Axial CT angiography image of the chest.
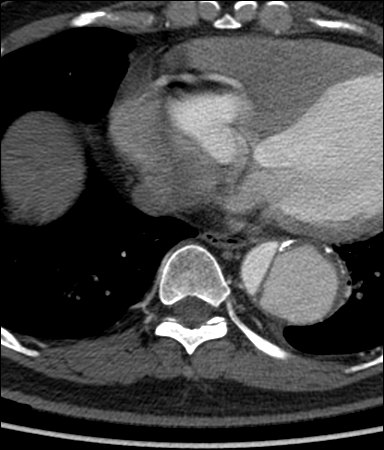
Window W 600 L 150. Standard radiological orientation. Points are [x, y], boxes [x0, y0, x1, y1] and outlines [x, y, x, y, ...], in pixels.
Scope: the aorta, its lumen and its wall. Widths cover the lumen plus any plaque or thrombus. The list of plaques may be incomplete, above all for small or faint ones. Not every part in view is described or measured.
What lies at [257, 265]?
True lumen of the descending aorta.
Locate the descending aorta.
Outline [279, 236, 293, 236, 297, 243, 311, 245, 330, 262, 335, 270, 338, 279, 335, 297, 330, 308, 317, 320, 293, 323, 284, 317, 272, 314, 251, 298, 243, 284, 240, 272, 249, 251, 260, 243, 273, 242].
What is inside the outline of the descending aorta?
True lumen: [257, 265], on the right anterior side, about 290 HU. False lumen: outline [303, 245, 311, 245, 330, 262, 335, 270, 338, 285, 330, 308, 320, 318, 305, 323, 293, 323, 288, 314, 285, 317, 279, 317, 264, 309, 260, 305, 260, 298, 263, 294, 264, 282, 270, 278, 268, 272, 272, 268, 272, 262, 276, 255, 285, 248, 293, 249], on the left posterior side, about 210 HU. Calcified plaque: [285, 244], on the anterior side.
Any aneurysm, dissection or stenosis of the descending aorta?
Dissected, with a true and a false lumen.